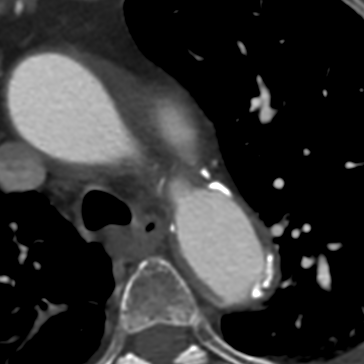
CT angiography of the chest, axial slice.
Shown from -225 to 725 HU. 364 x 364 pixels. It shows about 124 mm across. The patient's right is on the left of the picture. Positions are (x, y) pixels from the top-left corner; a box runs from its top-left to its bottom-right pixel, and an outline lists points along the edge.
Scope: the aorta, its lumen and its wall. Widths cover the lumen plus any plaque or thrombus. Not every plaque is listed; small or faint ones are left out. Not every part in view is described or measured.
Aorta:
Ascending aorta outline (38, 52) (72, 56) (102, 82) (141, 147) (143, 160) (138, 165) (109, 167) (66, 163) (34, 149) (20, 137) (7, 108) (7, 81) (20, 60): single lumen, without aneurysm or stenosis, short axis about 32 mm (oblique cut). Patent lumen: about 450 HU.
Aortic arch outline (199, 170) (214, 173) (237, 196) (245, 214) (268, 238) (276, 276) (272, 290) (258, 302) (225, 304) (205, 294) (173, 256) (169, 242) (169, 219) (173, 209) (166, 198) (154, 192) (154, 179) (158, 175) (174, 177): not aneurysmal, dissected or narrowed, seen along its length, about 28 mm in width. Patent lumen: (220, 245), near 420 HU. Non-calcified plaque or thrombus: (181, 263); (197, 178); (263, 237). Calcified plaque: (172, 228); (205, 173); (215, 185); (256, 293).
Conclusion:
No aneurysm, dissection or stenosis here. Atherosclerosis, with calcified and non-calcified wall material.